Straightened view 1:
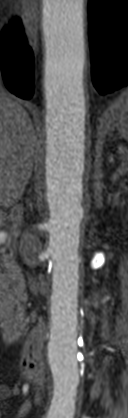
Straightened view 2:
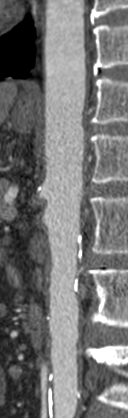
Straightened (curved planar) CT angiogram reformats of the aorta in two planes at right angles.
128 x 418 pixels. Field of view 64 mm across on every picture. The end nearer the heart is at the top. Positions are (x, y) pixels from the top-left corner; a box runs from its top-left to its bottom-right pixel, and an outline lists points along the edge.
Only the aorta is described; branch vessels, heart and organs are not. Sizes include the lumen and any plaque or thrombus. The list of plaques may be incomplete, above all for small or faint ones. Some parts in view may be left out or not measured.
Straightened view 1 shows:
Aorta from the descending thoracic part to the abdominal part (43, 0)-(84, 417): not aneurysmal, dissected or narrowed, up to about 20 mm wide on this picture. Wall calcification: (50, 266); (80, 341); (80, 356); (81, 311).
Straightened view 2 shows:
Aorta from the descending thoracic part to the abdominal part (37, 0)-(85, 417): not aneurysmal, dissected or narrowed, up to about 20 mm wide on this picture. Wall calcification: (50, 377); (50, 401); (79, 238).
Summary:
No aneurysm, dissection or stenosis here. Atherosclerosis, with calcified plaque.